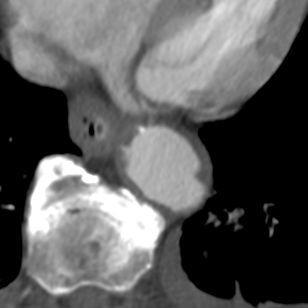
CT angiography of the chest, axial slice.
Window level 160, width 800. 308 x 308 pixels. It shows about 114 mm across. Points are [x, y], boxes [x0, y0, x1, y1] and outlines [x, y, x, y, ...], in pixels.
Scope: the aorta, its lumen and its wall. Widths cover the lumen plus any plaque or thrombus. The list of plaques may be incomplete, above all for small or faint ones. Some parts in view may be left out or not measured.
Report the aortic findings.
Descending thoracic aorta outline [148, 124, 176, 126, 201, 146, 205, 155, 203, 194, 192, 207, 173, 210, 155, 205, 139, 198, 124, 183, 121, 148, 139, 126]: not aneurysmal, dissected or narrowed, short axis about 30 mm (oblique cut). Contrast-filled lumen: about 300 HU. Non-calcified plaque or thrombus: [130, 184], on the right side; outline [176, 127, 186, 131, 203, 150, 205, 177, 202, 182, 196, 176, 200, 167, 197, 154, 190, 143, 174, 131], on the left anterior side.